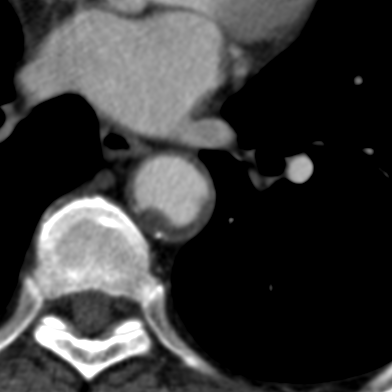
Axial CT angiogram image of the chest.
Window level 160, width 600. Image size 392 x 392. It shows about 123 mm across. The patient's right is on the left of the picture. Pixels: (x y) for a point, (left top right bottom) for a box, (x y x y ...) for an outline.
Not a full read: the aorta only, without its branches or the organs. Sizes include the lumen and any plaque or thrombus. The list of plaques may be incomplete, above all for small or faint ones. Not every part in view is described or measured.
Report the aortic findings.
Descending aorta: (132 155 211 237)
- finding: single lumen, without aneurysm or stenosis
- size: about 26 mm across
- contrast-filled lumen: (172 186), near 270 HU
- non-calcified wall material: outline (208 198 211 207 202 224 181 237 168 237 163 229 152 233 137 218 140 211 156 208 180 228 195 219), on the posterior side, near 20 HU